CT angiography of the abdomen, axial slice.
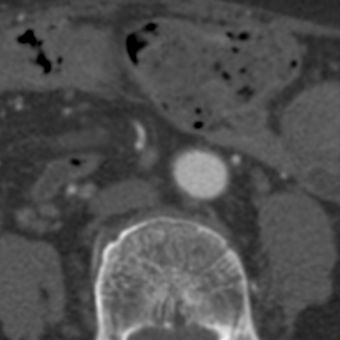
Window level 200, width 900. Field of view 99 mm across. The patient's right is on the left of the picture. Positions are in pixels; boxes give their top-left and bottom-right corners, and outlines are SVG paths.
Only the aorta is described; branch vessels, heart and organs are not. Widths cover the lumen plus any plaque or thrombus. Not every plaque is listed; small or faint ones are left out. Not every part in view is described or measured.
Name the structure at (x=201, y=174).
Contrast-filled lumen of the abdominal aorta.
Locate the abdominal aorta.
x1=176 y1=152 x2=226 y2=197.
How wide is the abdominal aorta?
Measuring 16 by 13 mm.
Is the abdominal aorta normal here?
Single lumen, without aneurysm or stenosis.
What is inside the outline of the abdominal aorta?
Contrast-filled lumen: near 340 HU.